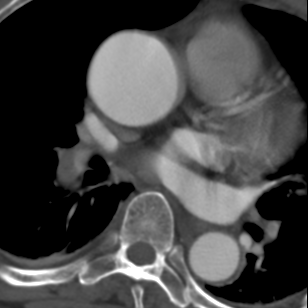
Axial CT angiography image of the chest.
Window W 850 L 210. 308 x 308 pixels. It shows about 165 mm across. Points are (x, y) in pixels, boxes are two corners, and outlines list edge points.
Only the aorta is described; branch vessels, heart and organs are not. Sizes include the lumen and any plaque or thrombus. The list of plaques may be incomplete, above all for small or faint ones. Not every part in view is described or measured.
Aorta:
Ascending aorta (89, 33)-(177, 124): aneurysm, 50 x 47 mm. Lumen: about 350 HU.
Descending thoracic aorta (190, 233)-(238, 280): single lumen, without aneurysm or stenosis, diameter about 26 mm.
Summary:
Aneurysm of the ascending aorta.